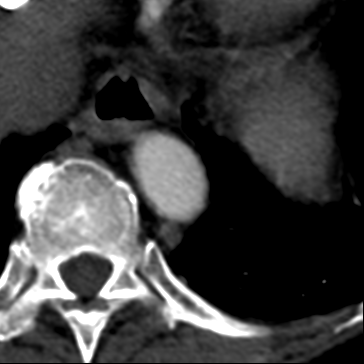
Transverse CT angiogram image through the chest.
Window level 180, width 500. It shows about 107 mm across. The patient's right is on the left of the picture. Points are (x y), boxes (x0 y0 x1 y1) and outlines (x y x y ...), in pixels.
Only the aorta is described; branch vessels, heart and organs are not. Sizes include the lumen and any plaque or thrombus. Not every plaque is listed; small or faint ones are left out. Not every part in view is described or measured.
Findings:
Descending thoracic aorta (135 135 204 218): single lumen, without aneurysm or stenosis, about 18 mm wide, cut at a slant.
IMPRESSION
No aneurysm, dissection or stenosis here.